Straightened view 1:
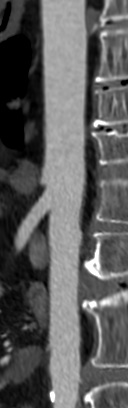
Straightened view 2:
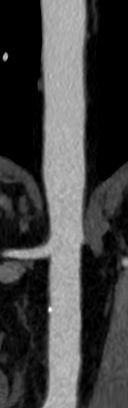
CT angiography: the aorta straightened along its center line, two perpendicular views.
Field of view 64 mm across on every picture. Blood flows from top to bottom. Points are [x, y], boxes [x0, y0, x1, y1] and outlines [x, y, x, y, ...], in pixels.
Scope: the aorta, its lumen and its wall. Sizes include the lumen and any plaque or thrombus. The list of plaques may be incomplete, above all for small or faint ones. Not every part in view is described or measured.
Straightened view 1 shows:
Aorta from the descending thoracic part to the abdominal part [43, 0, 85, 407]: single lumen, without aneurysm or stenosis, greatest width here about 20 mm. Wall calcification: [52, 395].
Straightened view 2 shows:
Aorta from the descending thoracic part to the abdominal part [42, 0, 84, 407]: single lumen, without aneurysm or stenosis, up to about 19 mm wide on this picture. Wall calcification: [50, 309].
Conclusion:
No aneurysm, dissection or stenosis here. Atherosclerosis, with calcified plaque.